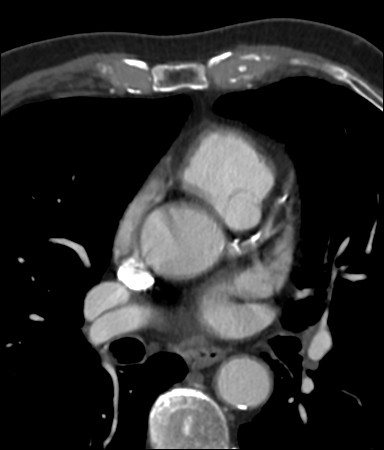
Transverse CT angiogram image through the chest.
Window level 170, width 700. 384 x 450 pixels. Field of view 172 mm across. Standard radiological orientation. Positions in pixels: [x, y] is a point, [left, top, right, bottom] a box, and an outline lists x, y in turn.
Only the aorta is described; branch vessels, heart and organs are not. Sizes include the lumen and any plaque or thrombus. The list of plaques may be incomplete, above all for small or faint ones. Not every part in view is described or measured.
Findings:
Proximal ascending aorta outline [177, 201, 197, 201, 208, 206, 216, 214, 221, 225, 221, 260, 218, 266, 206, 275, 187, 279, 154, 276, 137, 256, 137, 235, 147, 216, 153, 210]: borderline calibre; not dissected or narrowed, diameter about 38 mm.
Descending thoracic aorta outline [233, 360, 254, 362, 266, 375, 266, 393, 245, 410, 239, 410, 229, 402, 219, 389, 222, 369]: not aneurysmal, dissected or narrowed, about 22 mm across. Calcified plaque: [243, 407], on the posterior side.
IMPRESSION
Borderline calibre of the proximal ascending aorta. Atherosclerosis, with calcified plaque.